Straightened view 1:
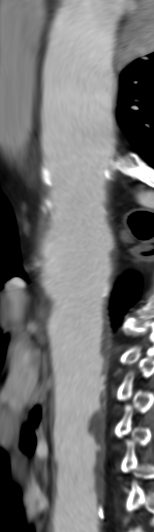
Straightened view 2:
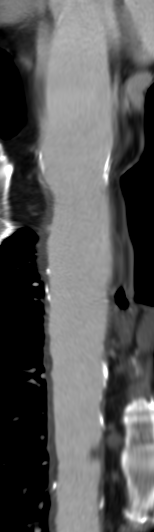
CT angiography: the aorta straightened along its center line, two perpendicular views.
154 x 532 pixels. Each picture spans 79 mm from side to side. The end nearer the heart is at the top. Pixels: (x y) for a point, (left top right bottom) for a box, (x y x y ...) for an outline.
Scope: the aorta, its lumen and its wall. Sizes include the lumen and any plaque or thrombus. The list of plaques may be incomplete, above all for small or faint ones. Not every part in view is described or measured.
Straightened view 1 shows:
Aorta from the ascending part to the descending thoracic part (37 0 117 531): borderline in width in the ascending part, below aneurysm size; no dissection or stenosis, greatest width here about 37 mm. Non-calcified wall material: (54 465); outline (96 410 99 411 98 417 102 419 101 425 104 429 105 465 100 477 103 489 99 495 103 501 100 506 96 504 95 479 92 471 98 447 94 438 87 431 89 419); outline (103 313 107 316 106 324 109 326 108 331 111 337 106 341 108 347 105 359 100 354). Wall calcification: (101 515).
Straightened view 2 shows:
Aorta from the ascending part to the descending thoracic part (38 0 114 531): slightly wide in the ascending part (borderline), with no dissection or stenosis, up to about 36 mm wide on this picture. Non-calcified wall material: (43 250); (54 464). Wall calcification: (49 297); (105 372); (106 166).
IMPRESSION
Borderline calibre of the ascending aorta. Atherosclerosis, with calcified plaque and non-calcified plaque or thrombus.